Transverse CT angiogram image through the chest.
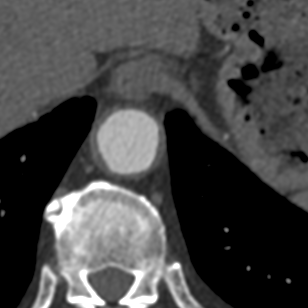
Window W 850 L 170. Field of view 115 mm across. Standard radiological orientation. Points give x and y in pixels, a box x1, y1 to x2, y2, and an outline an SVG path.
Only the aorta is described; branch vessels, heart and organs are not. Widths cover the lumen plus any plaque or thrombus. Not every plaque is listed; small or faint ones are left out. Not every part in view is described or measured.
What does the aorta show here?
Descending aorta: outline M117 105L144 107L159 120L164 131L162 158L149 173L139 178L111 176L97 164L91 152L93 126L106 111Z
- finding: no aneurysm, dissection or stenosis
- size: measuring 28 by 28 mm
- lumen: outline M126 109L144 112L157 123V147L153 160L146 169L137 173L112 171L102 158L97 142L100 126L114 112Z
- non-calcified plaque or thrombus: outline M117 105H125L126 108L112 111L96 132L98 151L108 168L104 170L91 152V131L97 120Z, along the right wall; outline M159 124L164 131V153L152 168L150 166L158 147Z, along the left wall